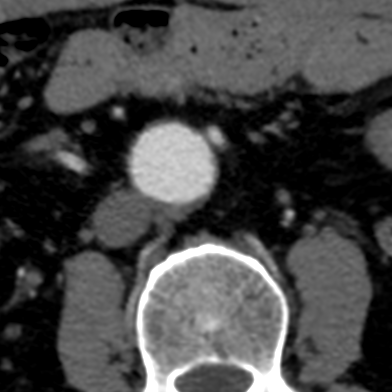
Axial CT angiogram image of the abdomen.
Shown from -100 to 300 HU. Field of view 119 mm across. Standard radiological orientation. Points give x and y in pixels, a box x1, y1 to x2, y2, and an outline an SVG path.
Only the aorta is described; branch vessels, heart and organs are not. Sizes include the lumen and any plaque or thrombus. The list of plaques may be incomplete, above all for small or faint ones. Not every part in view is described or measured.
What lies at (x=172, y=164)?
Patent lumen of the abdominal aorta.
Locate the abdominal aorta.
Outline M164 124L189 128L205 140L212 153L216 178L200 196L187 202H166L147 196L133 180L131 157L137 140L147 130Z.
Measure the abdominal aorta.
About 25 mm across.
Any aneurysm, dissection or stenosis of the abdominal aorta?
Not aneurysmal, dissected or narrowed.
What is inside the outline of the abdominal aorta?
Patent lumen: about 210 HU.